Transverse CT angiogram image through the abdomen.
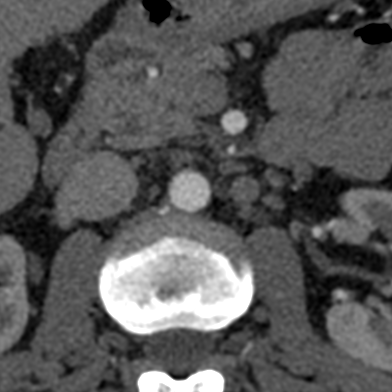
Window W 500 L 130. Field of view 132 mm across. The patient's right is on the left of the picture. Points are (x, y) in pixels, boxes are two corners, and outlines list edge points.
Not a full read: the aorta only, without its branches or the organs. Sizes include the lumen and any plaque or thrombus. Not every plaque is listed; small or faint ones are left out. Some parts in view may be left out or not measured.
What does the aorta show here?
[{"segment": "abdominal aorta", "location": "outline (180, 173) (195, 173) (207, 183) (207, 199) (195, 209) (184, 209) (170, 200) (172, 183)", "finding": "unremarkable", "size": "about 13 mm across"}]